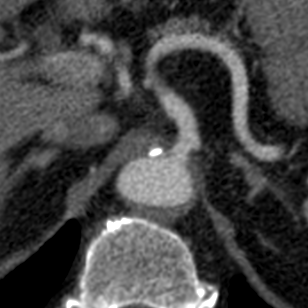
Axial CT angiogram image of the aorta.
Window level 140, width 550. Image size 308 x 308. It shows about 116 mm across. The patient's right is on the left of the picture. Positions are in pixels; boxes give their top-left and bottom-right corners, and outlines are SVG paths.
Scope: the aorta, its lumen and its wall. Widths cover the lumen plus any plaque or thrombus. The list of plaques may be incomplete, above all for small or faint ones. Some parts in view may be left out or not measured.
FINDINGS
Aorta outline M148 146L183 148L187 152L185 170L190 178V195L170 213H147L120 189V174L131 162L138 160Z: not aneurysmal, dissected or narrowed, 27 x 25 mm. Patent lumen: outline M173 148L186 151L183 166L190 182V195L184 202L174 205L147 204L129 198L120 189V174L131 162L141 159L144 164H152L158 156L169 158L173 155Z, near 230 HU. Non-calcified wall material: outline M139 203L169 205L175 209L170 213L150 214L143 211Z, along the posterior wall, about 50 HU. Wall calcification: (x=157, y=151), along the anterior wall.
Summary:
No aneurysm, dissection or stenosis here. Calcified and non-calcified wall material.